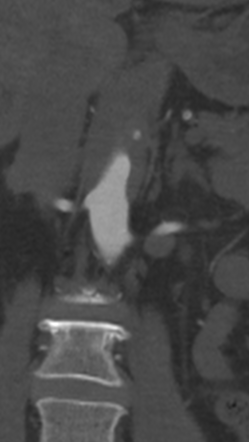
Coronal CT angiogram reformat of the abdominal aorta.
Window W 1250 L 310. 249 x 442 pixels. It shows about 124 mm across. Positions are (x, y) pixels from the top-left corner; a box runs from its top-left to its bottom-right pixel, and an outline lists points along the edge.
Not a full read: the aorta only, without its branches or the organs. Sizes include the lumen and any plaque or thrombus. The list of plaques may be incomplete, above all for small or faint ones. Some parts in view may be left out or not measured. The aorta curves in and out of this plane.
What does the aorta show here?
Aorta from the diaphragm to the abdominal part outline (124, 72) (140, 72) (154, 85) (154, 92) (167, 97) (160, 106) (146, 107) (151, 123) (136, 130) (150, 140) (139, 147) (144, 162) (140, 191) (126, 192) (127, 211) (89, 193) (85, 183) (95, 135) (104, 118) (100, 97) (124, 81): non-enhancing thickening of the wall that narrows the lumen, greatest width here about 27 mm. Contrast-filled lumen: outline (118, 152) (124, 152) (130, 160) (126, 182) (126, 208) (121, 208) (90, 192) (99, 183) (112, 157). Wall thickening: (125, 108).
Abdominal aorta (84, 194)-(131, 259): single lumen, without aneurysm or stenosis, up to about 18 mm wide on this picture.